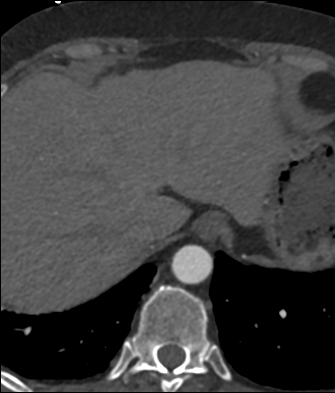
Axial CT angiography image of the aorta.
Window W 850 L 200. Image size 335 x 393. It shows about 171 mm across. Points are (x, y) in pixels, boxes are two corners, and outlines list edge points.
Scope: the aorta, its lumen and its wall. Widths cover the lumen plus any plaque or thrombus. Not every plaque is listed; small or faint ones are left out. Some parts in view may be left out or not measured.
Findings:
Aorta (173, 245)-(211, 282): not aneurysmal, dissected or narrowed, diameter about 20 mm.
Conclusion:
No aneurysm, dissection or stenosis here.